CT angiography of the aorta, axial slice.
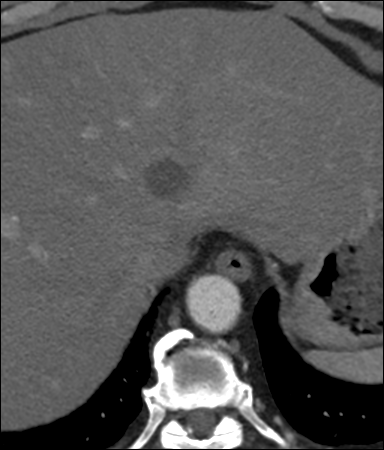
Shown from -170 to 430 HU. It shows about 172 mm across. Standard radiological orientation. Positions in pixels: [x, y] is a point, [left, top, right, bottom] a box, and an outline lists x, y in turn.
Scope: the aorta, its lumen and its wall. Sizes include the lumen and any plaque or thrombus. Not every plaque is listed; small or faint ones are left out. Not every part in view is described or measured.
Findings:
Aorta [189, 276, 237, 330]: not aneurysmal, dissected or narrowed, measuring 24 by 22 mm. Patent lumen: near 230 HU.
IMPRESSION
No aneurysm, dissection or stenosis here.